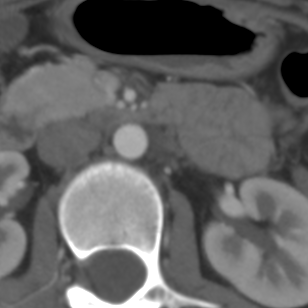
CT angiography of the abdomen, axial slice.
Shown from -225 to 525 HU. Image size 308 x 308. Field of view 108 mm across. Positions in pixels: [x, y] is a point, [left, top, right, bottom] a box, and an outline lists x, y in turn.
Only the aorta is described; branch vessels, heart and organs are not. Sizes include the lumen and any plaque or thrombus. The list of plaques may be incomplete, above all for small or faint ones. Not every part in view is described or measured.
Aorta:
Abdominal aorta [116, 126, 145, 156]: single lumen, without aneurysm or stenosis, about 11 mm across.
Summary:
No aneurysm, dissection or stenosis here.